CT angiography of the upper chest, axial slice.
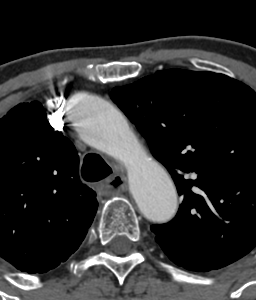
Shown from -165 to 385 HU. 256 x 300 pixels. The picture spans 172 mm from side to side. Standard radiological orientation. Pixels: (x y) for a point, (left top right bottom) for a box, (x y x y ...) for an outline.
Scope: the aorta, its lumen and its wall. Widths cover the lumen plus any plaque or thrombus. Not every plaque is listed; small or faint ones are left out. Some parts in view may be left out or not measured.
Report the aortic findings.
Aortic arch: outline (80 92 97 96 111 104 126 120 128 127 146 154 165 171 176 194 176 208 168 219 165 221 154 221 147 218 139 209 130 192 126 168 117 159 86 143 80 137 72 122 67 118 64 112 67 101)
- finding: no aneurysm, dissection or stenosis
- size: seen along its length, about 30 mm in width
- contrast-filled lumen: near 230 HU